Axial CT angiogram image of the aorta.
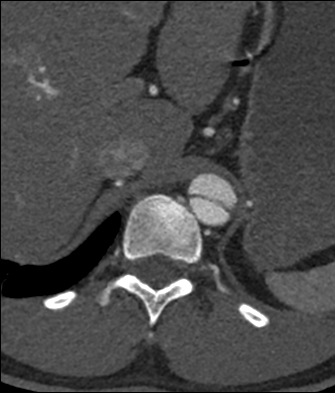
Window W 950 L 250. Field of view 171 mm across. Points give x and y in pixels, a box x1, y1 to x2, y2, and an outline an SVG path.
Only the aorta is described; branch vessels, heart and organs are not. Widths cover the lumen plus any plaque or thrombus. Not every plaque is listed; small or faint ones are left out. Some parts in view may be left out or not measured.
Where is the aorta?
x1=189 y1=174 x2=235 y2=224.
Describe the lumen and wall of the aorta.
True lumen: outline M199 197L203 199L208 197L211 202L213 199L219 202L228 213V218L222 224L203 222L195 215L190 205L191 200Z, on the posterior side. False lumen: outline M199 174H214L224 179L235 194L233 205L229 208L207 195L189 193L191 182Z, on the anterior side, near 380 HU.
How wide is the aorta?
27 x 23 mm.
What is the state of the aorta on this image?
Dissection, with two lumens.